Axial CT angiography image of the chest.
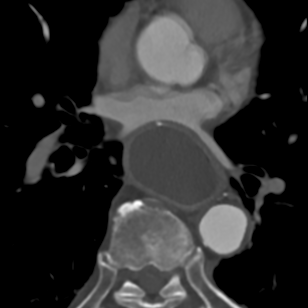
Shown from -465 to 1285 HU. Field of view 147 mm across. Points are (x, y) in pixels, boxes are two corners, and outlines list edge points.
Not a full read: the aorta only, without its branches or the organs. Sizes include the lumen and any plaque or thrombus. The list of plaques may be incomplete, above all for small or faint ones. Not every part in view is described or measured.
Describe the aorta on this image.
Proximal ascending aorta outline (167, 14) (175, 14) (187, 23) (192, 30) (193, 41) (206, 54) (200, 76) (193, 83) (159, 82) (146, 73) (136, 57) (136, 42) (142, 31) (156, 17): single lumen, without aneurysm or stenosis, about 33 mm across.
Descending aorta outline (219, 204) (237, 207) (246, 216) (244, 236) (239, 247) (228, 253) (215, 252) (201, 243) (201, 218) (211, 207): no aneurysm, dissection or stenosis, diameter about 23 mm. Contrast-filled lumen: near 650 HU.